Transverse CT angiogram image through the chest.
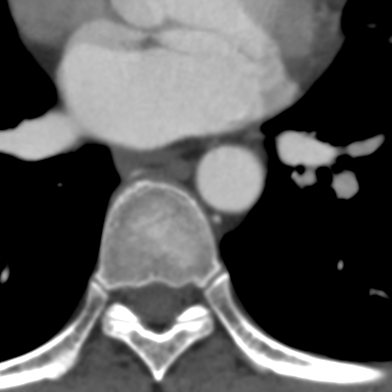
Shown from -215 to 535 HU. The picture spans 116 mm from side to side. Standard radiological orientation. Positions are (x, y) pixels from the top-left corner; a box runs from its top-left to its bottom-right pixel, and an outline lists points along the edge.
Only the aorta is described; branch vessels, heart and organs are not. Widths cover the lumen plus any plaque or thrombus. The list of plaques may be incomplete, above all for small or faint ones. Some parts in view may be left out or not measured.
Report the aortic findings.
Descending thoracic aorta (197, 147)-(260, 209): normal, measuring 20 by 19 mm.